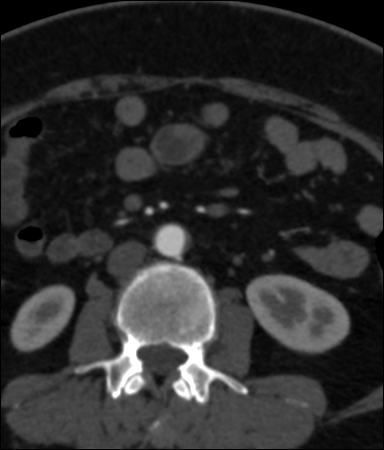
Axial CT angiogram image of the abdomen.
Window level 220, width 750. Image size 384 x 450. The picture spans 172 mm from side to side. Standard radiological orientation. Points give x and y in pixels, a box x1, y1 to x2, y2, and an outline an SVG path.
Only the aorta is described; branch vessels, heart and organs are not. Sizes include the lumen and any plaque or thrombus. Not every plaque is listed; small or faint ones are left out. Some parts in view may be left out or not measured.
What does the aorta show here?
Abdominal aorta outline M165 227H178L182 231L183 244L176 255L164 254L156 245V237Z: not aneurysmal, dissected or narrowed, 14 x 12 mm. Patent lumen: near 370 HU.